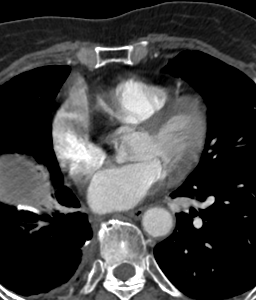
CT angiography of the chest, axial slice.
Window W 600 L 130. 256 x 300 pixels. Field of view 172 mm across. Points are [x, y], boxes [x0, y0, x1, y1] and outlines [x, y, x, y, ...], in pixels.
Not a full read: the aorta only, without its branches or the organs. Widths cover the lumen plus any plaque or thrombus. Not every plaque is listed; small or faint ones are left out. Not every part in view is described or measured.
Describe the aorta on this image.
[{"segment": "descending aorta", "location": "[143, 208, 171, 236]", "finding": "no aneurysm, dissection or stenosis", "size": "measuring 20 by 19 mm", "patent lumen": "about 260 HU"}]